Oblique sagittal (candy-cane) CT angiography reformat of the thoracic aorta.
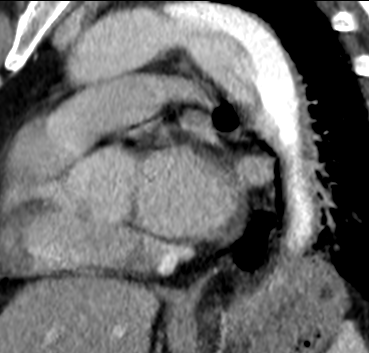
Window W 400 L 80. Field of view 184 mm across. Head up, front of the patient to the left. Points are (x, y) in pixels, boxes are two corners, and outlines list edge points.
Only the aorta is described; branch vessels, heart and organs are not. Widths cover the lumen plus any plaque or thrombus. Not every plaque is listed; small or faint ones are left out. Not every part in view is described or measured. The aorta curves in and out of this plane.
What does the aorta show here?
Aortic arch: (63, 10)-(153, 84)
- finding: single lumen, without dissection or stenosis; this cut does not show the true width
- size: only partly in this plane
- non-calcified wall material: (86, 27)
Aorta from the arch to the descending thoracic part: (150, 1)-(324, 252)
- finding: dissected, with a true and a false lumen
- size: greatest width here about 35 mm
- true lumen: (217, 54), near 170 HU
- false lumen: (277, 96), about 290 HU
- non-calcified wall material: (271, 150); (298, 88); (309, 166)